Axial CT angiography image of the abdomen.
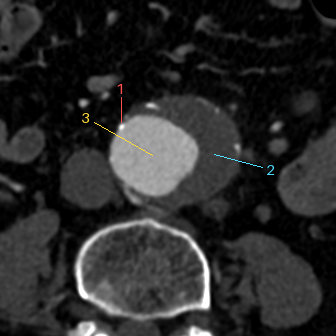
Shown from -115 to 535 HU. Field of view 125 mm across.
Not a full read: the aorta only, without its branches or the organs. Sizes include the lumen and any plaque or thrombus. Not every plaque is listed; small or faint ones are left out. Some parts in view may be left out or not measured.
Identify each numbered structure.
1. Wall calcification in the abdominal aorta.
2. Non-calcified plaque or thrombus in the abdominal aorta.
3. Contrast-filled lumen of the abdominal aorta.
Aneurysm of the abdominal aorta. Calcified plaque and non-calcified plaque or thrombus.